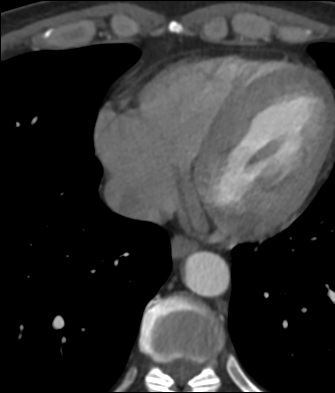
Axial CT angiogram image of the chest.
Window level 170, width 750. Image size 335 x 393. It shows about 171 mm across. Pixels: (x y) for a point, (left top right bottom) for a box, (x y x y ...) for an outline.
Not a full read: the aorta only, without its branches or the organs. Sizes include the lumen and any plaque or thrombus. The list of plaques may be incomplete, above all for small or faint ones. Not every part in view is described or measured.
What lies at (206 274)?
Patent lumen of the descending thoracic aorta.
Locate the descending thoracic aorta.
(186 253 228 295).
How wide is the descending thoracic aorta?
24 x 22 mm.
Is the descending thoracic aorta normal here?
Not aneurysmal, dissected or narrowed.
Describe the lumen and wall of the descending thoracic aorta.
Patent lumen: about 290 HU.